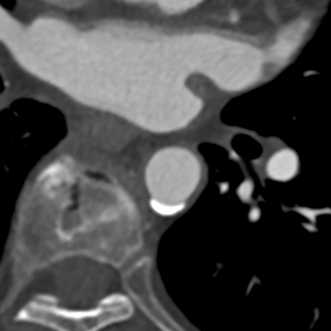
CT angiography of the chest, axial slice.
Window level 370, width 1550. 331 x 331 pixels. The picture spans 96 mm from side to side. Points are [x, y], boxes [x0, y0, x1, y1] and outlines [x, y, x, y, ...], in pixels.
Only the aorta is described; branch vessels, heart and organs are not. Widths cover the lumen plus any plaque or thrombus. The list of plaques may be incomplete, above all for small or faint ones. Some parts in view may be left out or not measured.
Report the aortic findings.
Descending thoracic aorta: outline [165, 146, 190, 148, 202, 165, 202, 175, 188, 198, 188, 207, 174, 216, 155, 214, 148, 207, 148, 188, 143, 181, 146, 162]
- finding: not aneurysmal, dissected or narrowed
- size: about 16 mm wide, cut at a slant
- wall calcification: [169, 210], on the posterior side